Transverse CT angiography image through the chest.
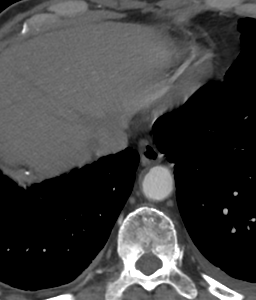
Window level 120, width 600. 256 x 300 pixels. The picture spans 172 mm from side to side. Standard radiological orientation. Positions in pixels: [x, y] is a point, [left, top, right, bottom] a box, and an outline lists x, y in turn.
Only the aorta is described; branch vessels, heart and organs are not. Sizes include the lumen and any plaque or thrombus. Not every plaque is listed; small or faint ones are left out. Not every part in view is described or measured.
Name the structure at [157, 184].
Contrast-filled lumen of the descending thoracic aorta.
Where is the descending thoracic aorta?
[140, 166, 173, 200].
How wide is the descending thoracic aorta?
Diameter about 23 mm.
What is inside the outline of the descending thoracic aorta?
Contrast-filled lumen: near 230 HU.
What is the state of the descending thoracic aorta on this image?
Single lumen, without aneurysm or stenosis.